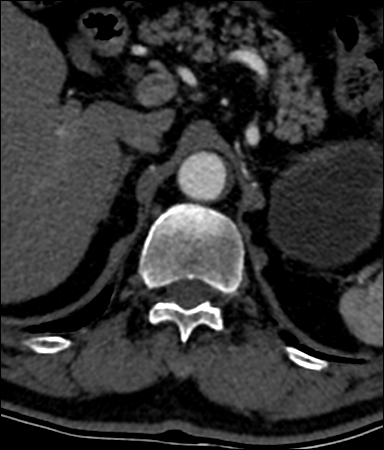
Transverse CT angiogram image through the aorta.
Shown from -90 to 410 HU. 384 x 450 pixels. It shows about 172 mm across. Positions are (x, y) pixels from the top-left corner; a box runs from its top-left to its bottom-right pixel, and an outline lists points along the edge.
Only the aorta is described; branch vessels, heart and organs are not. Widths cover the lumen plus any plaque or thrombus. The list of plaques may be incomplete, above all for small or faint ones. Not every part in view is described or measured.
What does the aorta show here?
[{"segment": "aorta", "location": "(179, 153)-(231, 198)", "finding": "not aneurysmal, dissected or narrowed", "size": "measuring 24 by 20 mm", "lumen": "about 240 HU", "non-calcified plaque or thrombus": "outline (225, 166) (231, 171) (231, 184) (227, 189) (224, 189), along the left wall, about 30 HU"}]